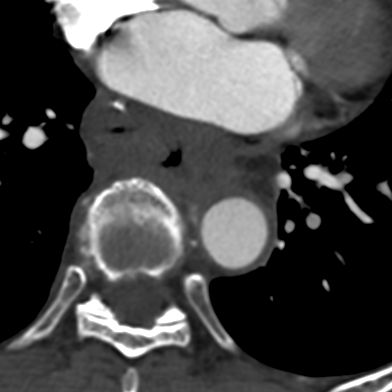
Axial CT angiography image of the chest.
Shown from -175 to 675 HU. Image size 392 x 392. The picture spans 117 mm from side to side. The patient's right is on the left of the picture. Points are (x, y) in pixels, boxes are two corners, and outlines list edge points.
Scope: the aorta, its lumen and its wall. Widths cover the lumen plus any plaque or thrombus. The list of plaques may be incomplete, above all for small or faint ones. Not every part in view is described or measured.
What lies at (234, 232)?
Patent lumen of the descending aorta.
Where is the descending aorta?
Outline (228, 194) (256, 201) (273, 227) (266, 255) (241, 272) (227, 272) (211, 265) (195, 240) (195, 226) (202, 210).
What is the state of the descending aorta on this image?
Single lumen, without aneurysm or stenosis.
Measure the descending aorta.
About 23 mm across.
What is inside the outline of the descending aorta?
Patent lumen: (234, 232), about 410 HU. Non-calcified wall material: (199, 237), on the right side.